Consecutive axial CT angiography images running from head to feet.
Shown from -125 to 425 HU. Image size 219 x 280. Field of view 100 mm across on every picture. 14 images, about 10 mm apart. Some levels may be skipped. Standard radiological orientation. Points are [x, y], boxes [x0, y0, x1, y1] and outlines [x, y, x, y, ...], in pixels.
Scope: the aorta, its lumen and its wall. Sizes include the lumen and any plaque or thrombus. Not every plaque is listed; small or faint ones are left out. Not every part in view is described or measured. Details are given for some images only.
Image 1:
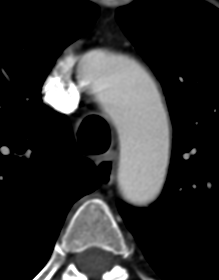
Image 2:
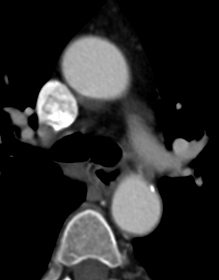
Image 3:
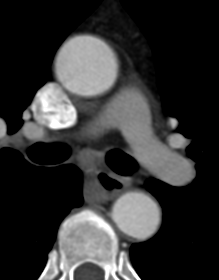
Image 1. Aortic arch outline [95, 50, 126, 57, 137, 64, 153, 81, 166, 116, 167, 159, 163, 179, 158, 191, 145, 203, 130, 201, 123, 193, 118, 182, 120, 134, 117, 126, 96, 95, 82, 86, 87, 59]: single lumen, without aneurysm or stenosis, seen along its length, about 25 mm in width.
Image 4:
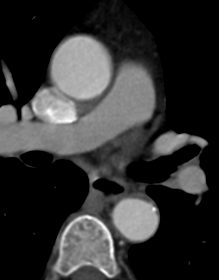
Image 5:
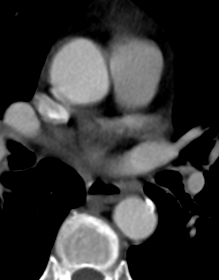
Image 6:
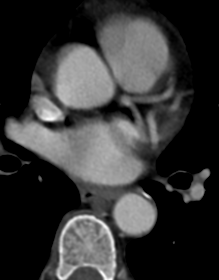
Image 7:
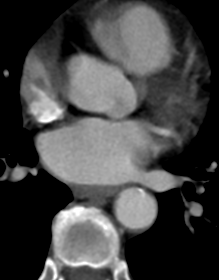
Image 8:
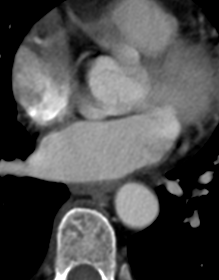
Image 8. Descending aorta [117, 183, 155, 225]: no aneurysm, dissection or stenosis, measuring 20 by 18 mm.
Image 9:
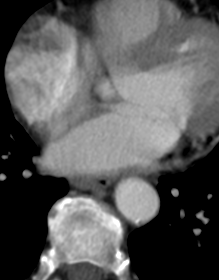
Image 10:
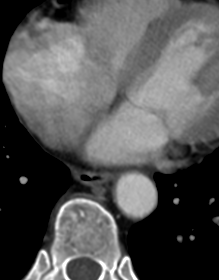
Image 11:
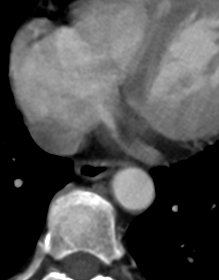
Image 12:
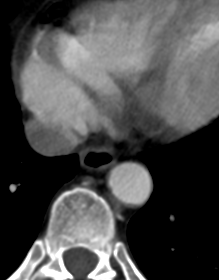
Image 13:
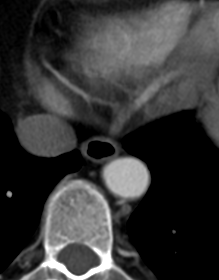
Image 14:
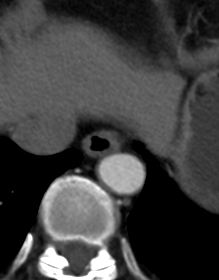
Image 9. Descending aorta [117, 179, 157, 222]: single lumen, without aneurysm or stenosis, measuring 21 by 18 mm.
IMPRESSION
No aneurysm, dissection or stenosis on these images. Atherosclerosis, with aortic wall calcification.